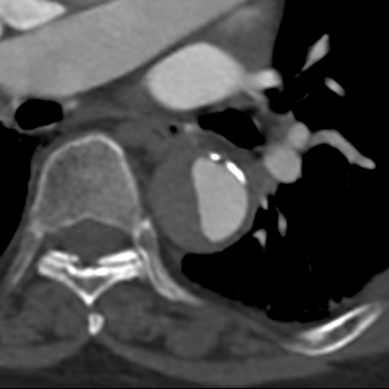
CT angiogram of the chest, axial slice.
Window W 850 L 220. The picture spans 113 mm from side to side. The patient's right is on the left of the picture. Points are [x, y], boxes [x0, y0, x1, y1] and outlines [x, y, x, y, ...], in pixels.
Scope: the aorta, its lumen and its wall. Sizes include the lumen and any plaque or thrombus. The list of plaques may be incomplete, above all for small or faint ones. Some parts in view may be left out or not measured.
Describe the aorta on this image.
Descending aorta: [154, 157, 247, 250]
- finding: dissection, with two lumens
- size: about 28 mm across
- true lumen: outline [198, 161, 229, 166, 245, 182, 245, 215, 238, 227, 219, 241, 205, 236, 200, 226, 198, 194, 191, 173], along the left wall
- false lumen: outline [189, 157, 195, 159, 190, 174, 197, 194, 199, 226, 205, 237, 220, 242, 219, 248, 183, 248, 171, 241, 156, 222, 156, 185, 170, 166], along the right wall, near 80 HU